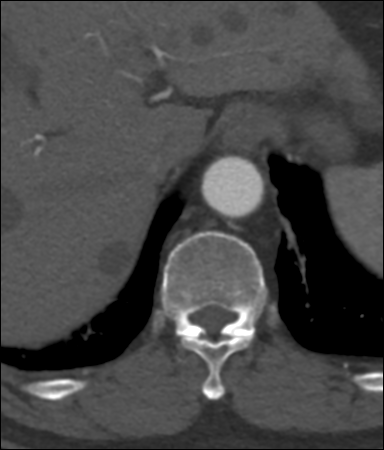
CT angiography of the aorta, axial slice.
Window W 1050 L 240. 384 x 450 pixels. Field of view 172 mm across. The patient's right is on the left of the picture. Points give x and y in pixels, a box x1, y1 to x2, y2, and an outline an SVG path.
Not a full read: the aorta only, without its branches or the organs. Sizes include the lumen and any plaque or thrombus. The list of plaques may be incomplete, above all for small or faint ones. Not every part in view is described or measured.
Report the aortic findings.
Aorta x1=203 y1=158 x2=261 y2=215: single lumen, without aneurysm or stenosis, diameter about 26 mm. Contrast-filled lumen: about 410 HU.